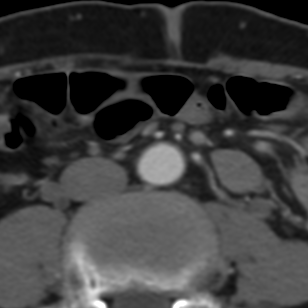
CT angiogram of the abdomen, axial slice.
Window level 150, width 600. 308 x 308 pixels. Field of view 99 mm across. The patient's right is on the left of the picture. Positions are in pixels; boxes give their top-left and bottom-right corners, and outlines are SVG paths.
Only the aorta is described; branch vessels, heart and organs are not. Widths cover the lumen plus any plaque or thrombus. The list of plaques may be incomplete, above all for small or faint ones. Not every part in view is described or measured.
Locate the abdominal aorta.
x1=140 y1=145 x2=183 y2=183.
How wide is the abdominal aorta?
14 x 12 mm.
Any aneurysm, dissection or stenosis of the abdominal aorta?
No aneurysm, dissection or stenosis.
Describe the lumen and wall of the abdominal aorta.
Patent lumen: about 240 HU.